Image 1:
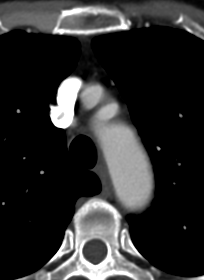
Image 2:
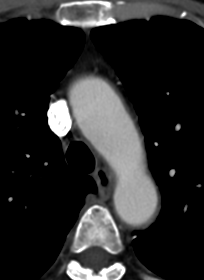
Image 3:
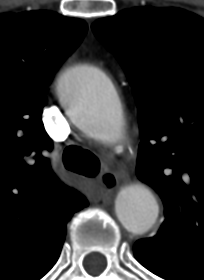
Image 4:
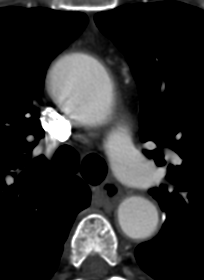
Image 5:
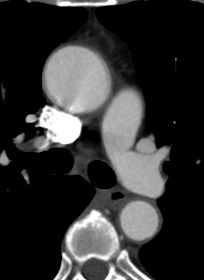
CT angiography of the aorta, axial stack going downward.
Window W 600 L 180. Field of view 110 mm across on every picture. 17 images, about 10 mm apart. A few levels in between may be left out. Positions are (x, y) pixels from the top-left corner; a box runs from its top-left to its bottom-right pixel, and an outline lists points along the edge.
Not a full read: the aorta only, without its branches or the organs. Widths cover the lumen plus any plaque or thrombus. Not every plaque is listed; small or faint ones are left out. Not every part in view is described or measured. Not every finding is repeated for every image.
Image 1. Aortic arch outline (101, 126) (122, 126) (132, 133) (136, 146) (143, 155) (148, 175) (148, 193) (140, 204) (127, 204) (118, 196) (103, 151) (102, 139) (98, 133) (98, 128): no aneurysm, dissection or stenosis, seen along its length, about 19 mm in width.
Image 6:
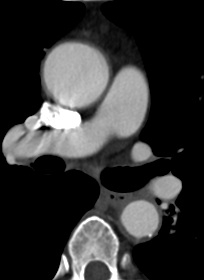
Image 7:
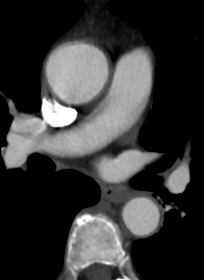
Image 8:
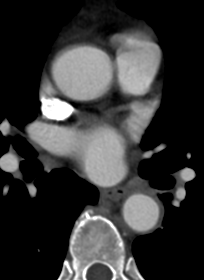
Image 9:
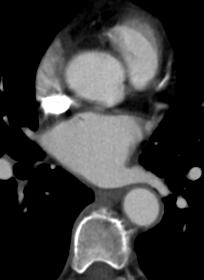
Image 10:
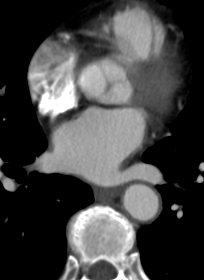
Image 9. Descending aorta outline (137, 187) (151, 188) (162, 199) (162, 217) (151, 228) (133, 228) (122, 217) (122, 199) (131, 189): not aneurysmal, dissected or narrowed, diameter about 23 mm. Contrast-filled lumen: (141, 206). Non-calcified wall material: (133, 225), on the right posterior side.
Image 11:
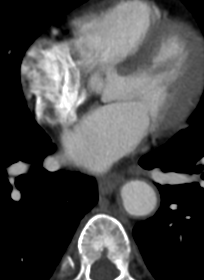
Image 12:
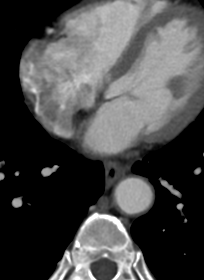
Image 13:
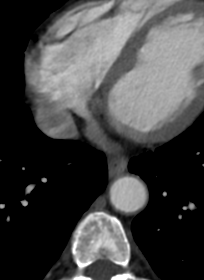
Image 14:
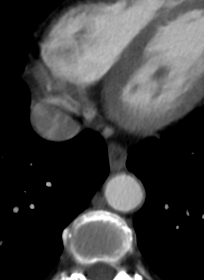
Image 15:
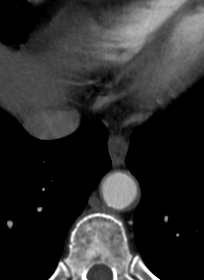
Image 15. Aorta outline (116, 173) (124, 174) (131, 179) (135, 186) (135, 194) (131, 201) (123, 207) (108, 207) (103, 194) (103, 186) (107, 179): not aneurysmal, dissected or narrowed, measuring 19 by 17 mm.
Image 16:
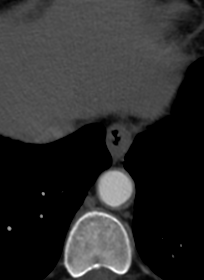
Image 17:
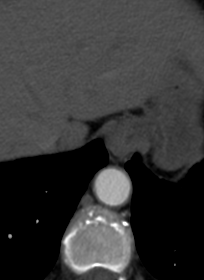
Image 16. Aorta outline (109, 172) (120, 172) (130, 182) (130, 194) (119, 204) (107, 203) (99, 191) (101, 179): single lumen, without aneurysm or stenosis, diameter about 18 mm.
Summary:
Borderline calibre of the ascending aorta, seen from images 6 to 7. No dissection or stenosis on these images. Atherosclerosis, with non-calcified plaque or thrombus.